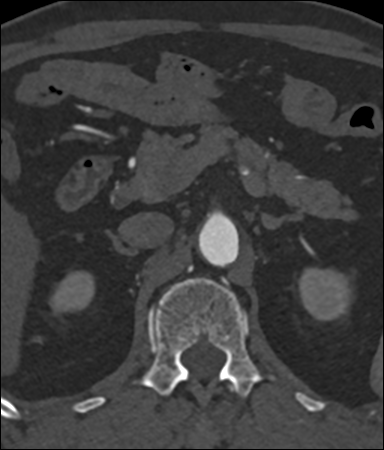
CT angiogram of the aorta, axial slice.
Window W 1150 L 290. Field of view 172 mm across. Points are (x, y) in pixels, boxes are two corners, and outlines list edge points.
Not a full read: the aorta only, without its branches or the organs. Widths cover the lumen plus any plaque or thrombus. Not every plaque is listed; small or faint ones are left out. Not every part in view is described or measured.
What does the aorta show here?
Aorta: outline (213, 215) (224, 216) (236, 231) (239, 249) (237, 259) (233, 263) (212, 263) (200, 247) (200, 234)
- finding: not aneurysmal, dissected or narrowed
- size: short axis about 17 mm (oblique cut)